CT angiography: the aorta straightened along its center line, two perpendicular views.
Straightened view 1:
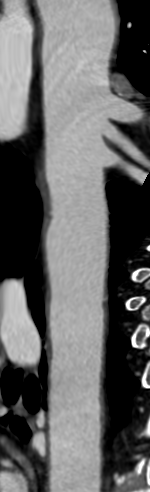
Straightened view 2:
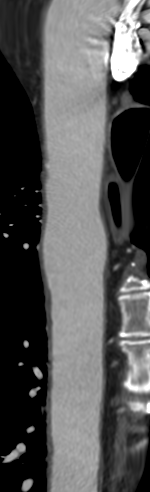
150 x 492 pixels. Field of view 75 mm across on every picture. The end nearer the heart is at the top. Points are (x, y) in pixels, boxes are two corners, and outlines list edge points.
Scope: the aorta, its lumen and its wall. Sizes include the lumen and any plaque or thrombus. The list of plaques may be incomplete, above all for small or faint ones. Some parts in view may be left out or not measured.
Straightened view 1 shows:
Aorta from the ascending part to the descending thoracic part outline (37, 0) (110, 0) (115, 17) (107, 60) (114, 131) (105, 141) (110, 152) (101, 170) (107, 232) (99, 434) (106, 441) (100, 445) (105, 474) (99, 491) (49, 488) (44, 31): not aneurysmal, dissected or narrowed, greatest width here about 34 mm. Non-calcified wall material: (47, 205); (47, 305); outline (46, 330) (49, 331) (51, 341) (52, 358) (50, 360) (47, 356).
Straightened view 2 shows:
Aorta from the ascending part to the descending thoracic part outline (53, 0) (99, 0) (114, 15) (106, 40) (98, 199) (106, 242) (102, 275) (108, 277) (102, 284) (99, 491) (51, 491) (46, 472) (52, 414) (46, 410) (48, 283) (42, 251) (48, 213) (43, 40): single lumen, without aneurysm or stenosis, greatest width here about 32 mm. Non-calcified wall material: (48, 299); (49, 446).
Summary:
No aneurysm, dissection or stenosis here. Atherosclerosis, with non-calcified plaque or thrombus.